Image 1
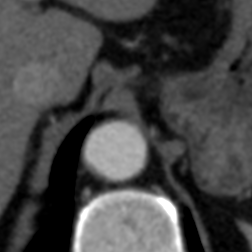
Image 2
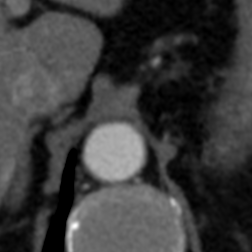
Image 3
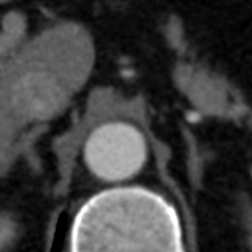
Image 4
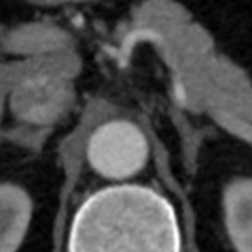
Axial CT angiogram series of the aorta from top to bottom.
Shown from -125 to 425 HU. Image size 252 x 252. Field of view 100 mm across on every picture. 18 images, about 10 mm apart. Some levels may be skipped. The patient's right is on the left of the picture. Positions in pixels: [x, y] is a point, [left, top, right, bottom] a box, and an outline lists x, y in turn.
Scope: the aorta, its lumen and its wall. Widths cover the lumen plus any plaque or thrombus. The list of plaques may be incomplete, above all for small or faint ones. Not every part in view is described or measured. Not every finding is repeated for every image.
Image 3. Aorta [85, 123, 145, 179]: no aneurysm, dissection or stenosis, 25 x 23 mm.
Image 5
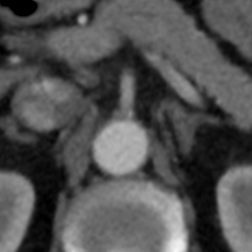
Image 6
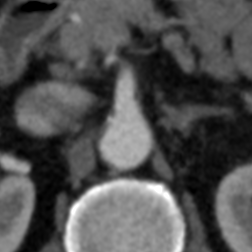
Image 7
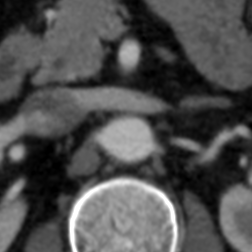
Image 5. Abdominal aorta [94, 119, 147, 174]: not aneurysmal, dissected or narrowed, measuring 23 by 21 mm.
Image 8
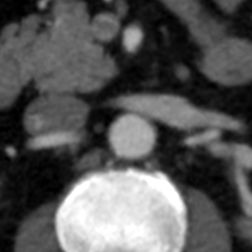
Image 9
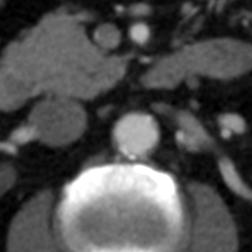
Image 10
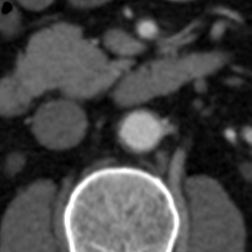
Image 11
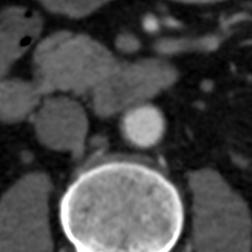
Image 11. Abdominal aorta [124, 106, 162, 145]: single lumen, without aneurysm or stenosis, diameter about 16 mm.
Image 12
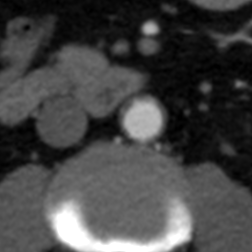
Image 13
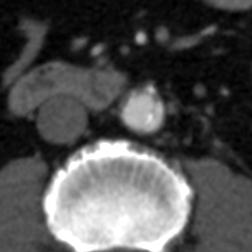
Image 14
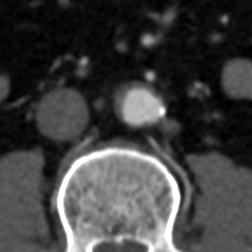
Image 14. Abdominal aorta [114, 80, 164, 125]: not aneurysmal, dissected or narrowed, 21 x 17 mm. Lumen: [137, 103]. Non-calcified wall material: [120, 96], along the right anterior wall. Wall calcification: [161, 111], along the left wall.
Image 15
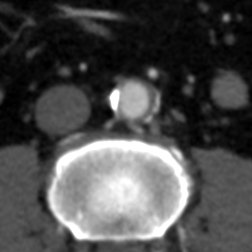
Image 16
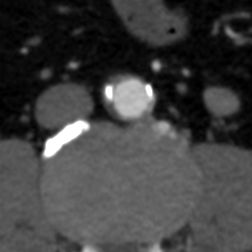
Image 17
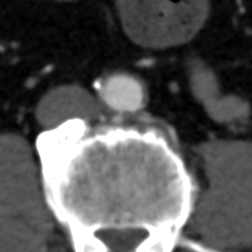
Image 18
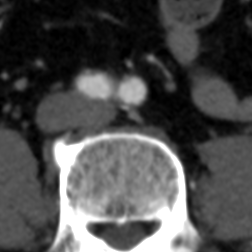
Image 16. Abdominal aorta [102, 74, 152, 118]: no aneurysm, dissection or stenosis, 21 x 17 mm. Lumen: [130, 99]. Non-calcified wall material: [110, 105], on the right posterior side; [116, 79], on the right anterior side. Wall calcification: [108, 90], along the right wall; [149, 90], along the left wall.
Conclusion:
No aneurysm, dissection or stenosis on these images. Atherosclerosis, with calcified and non-calcified wall material.